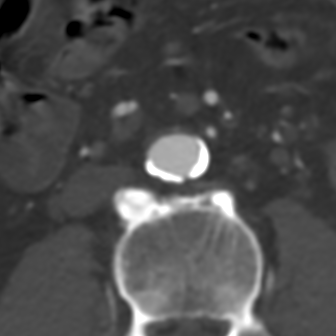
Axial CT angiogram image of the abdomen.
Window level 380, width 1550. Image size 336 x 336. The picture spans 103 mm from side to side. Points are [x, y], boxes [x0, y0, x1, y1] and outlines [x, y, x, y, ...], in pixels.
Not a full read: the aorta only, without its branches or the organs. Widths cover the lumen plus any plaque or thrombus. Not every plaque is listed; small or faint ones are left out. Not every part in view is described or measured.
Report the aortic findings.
Abdominal aorta [148, 135, 206, 182]: single lumen, without aneurysm or stenosis, about 15 mm wide, cut at a slant. Patent lumen: [174, 152], about 650 HU. Calcified plaque: [152, 170], on the right posterior side; [203, 161], along the left wall.